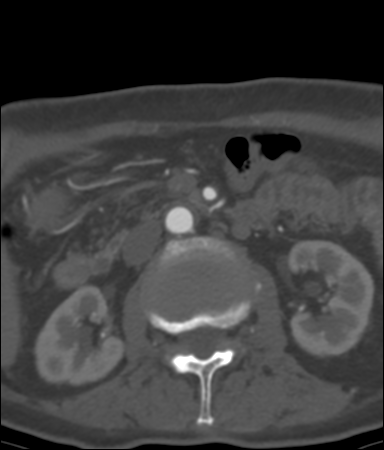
Transverse CT angiogram image through the abdomen.
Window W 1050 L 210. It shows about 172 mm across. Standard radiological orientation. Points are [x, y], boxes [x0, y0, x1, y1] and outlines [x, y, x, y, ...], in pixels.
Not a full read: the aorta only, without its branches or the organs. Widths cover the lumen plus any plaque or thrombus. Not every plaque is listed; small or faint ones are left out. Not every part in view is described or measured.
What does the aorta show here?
Abdominal aorta outline [176, 204, 189, 207, 195, 216, 194, 227, 182, 234, 173, 233, 165, 225, 167, 210]: single lumen, without aneurysm or stenosis, 14 x 14 mm.